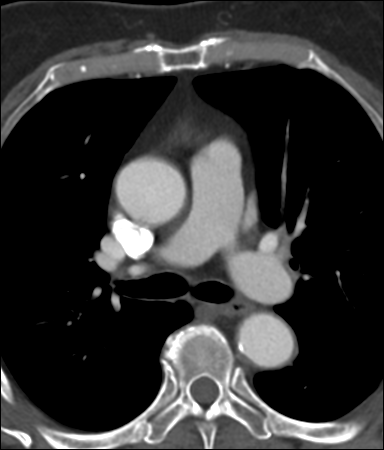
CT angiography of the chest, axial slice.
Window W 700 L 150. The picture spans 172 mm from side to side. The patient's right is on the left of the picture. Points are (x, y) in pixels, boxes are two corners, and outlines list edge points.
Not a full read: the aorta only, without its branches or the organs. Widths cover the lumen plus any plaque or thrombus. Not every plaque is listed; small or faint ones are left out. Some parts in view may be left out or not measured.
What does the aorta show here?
Ascending aorta: (117, 162)-(183, 222)
- finding: no aneurysm, dissection or stenosis
- size: short axis about 27 mm (oblique cut)
Descending aorta: (240, 315)-(291, 365)
- finding: single lumen, without aneurysm or stenosis
- size: measuring 24 by 22 mm
- contrast-filled lumen: near 310 HU
- wall calcification: (241, 347), along the right wall